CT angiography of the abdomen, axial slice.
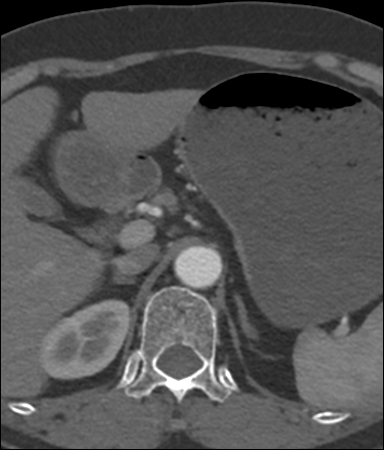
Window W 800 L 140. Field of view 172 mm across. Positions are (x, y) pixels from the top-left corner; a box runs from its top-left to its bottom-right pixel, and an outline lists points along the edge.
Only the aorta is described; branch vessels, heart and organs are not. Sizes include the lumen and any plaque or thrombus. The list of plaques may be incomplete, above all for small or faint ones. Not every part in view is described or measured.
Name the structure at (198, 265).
Contrast-filled lumen of the abdominal aorta.
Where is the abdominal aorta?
(176, 243)-(221, 287).
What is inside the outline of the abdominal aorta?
Contrast-filled lumen: about 320 HU.
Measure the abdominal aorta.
Diameter about 20 mm.
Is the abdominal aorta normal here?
No aneurysm, dissection or stenosis.